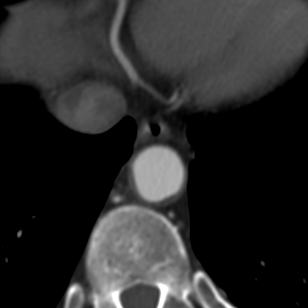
CT angiography of the chest, axial slice.
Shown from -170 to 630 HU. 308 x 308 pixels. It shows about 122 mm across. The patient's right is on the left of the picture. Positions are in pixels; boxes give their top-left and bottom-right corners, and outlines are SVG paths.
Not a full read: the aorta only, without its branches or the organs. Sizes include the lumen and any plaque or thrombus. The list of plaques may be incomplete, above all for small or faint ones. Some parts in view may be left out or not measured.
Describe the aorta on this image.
Descending thoracic aorta: x1=133 y1=147 x2=183 y2=201
- finding: no aneurysm, dissection or stenosis
- size: measuring 22 by 20 mm
- lumen: about 370 HU